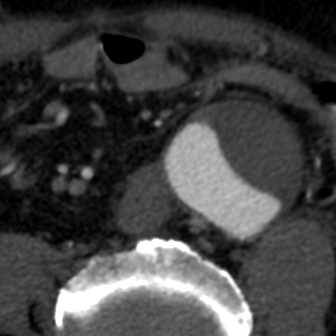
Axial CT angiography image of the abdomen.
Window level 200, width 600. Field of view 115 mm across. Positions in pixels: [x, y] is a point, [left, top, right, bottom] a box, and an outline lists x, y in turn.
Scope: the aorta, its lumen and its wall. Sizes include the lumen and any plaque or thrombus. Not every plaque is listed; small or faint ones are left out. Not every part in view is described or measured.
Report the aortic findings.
[{"segment": "abdominal aorta", "location": "[165, 97, 301, 238]", "finding": "aneurysmal dilatation", "size": "46 x 44 mm", "patent lumen": "[202, 176], along the right posterior wall, near 310 HU", "non-calcified wall material": "outline [232, 97, 265, 103, 275, 109, 295, 133, 301, 154, 301, 171, 295, 193, 286, 206, 246, 183, 226, 161, 216, 133, 207, 124, 192, 121, 201, 109], along the left anterior wall, about 50 HU"}]